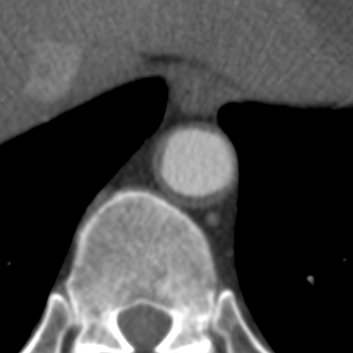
Transverse CT angiography image through the chest.
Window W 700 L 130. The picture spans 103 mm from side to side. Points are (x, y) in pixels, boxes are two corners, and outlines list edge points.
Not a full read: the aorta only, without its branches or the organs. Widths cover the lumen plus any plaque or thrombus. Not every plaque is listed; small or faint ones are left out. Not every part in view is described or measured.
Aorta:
Descending aorta (162, 130)-(230, 195): single lumen, without aneurysm or stenosis, 21 x 19 mm. Lumen: about 260 HU.
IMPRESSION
No aneurysm, dissection or stenosis here.